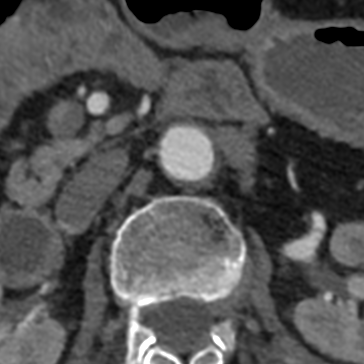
Transverse CT angiography image through the abdomen.
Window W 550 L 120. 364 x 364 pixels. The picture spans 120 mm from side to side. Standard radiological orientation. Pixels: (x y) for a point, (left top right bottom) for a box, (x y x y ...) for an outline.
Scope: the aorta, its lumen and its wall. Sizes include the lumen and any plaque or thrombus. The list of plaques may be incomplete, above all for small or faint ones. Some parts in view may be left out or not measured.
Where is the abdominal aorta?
Outline (172 127 201 127 217 139 221 164 208 181 184 185 163 168 159 144).
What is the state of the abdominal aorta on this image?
No aneurysm, dissection or stenosis.
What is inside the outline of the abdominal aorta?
Patent lumen: (186 153), near 240 HU. Non-calcified wall material: (217 156), on the left side.
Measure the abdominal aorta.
About 20 mm across.